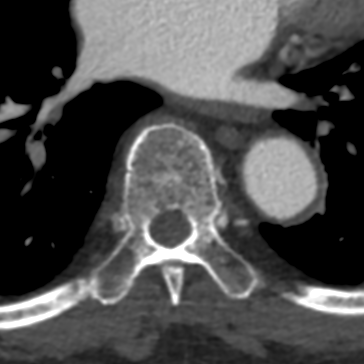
CT angiography of the chest, axial slice.
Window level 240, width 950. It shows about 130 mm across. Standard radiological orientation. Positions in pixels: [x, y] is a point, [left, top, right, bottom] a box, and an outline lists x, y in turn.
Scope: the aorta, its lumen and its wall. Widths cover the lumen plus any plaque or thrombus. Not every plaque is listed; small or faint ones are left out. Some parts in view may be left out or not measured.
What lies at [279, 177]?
Contrast-filled lumen of the descending aorta.
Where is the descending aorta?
[244, 138, 325, 224].
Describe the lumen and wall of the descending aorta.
Contrast-filled lumen: outline [267, 138, 293, 140, 303, 150, 316, 178, 314, 197, 299, 212, 287, 218, 267, 214, 246, 189, 246, 156, 257, 142], near 420 HU. Non-calcified plaque or thrombus: [321, 188], on the left side.
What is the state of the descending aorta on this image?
No aneurysm, dissection or stenosis.
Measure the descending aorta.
About 30 mm across.